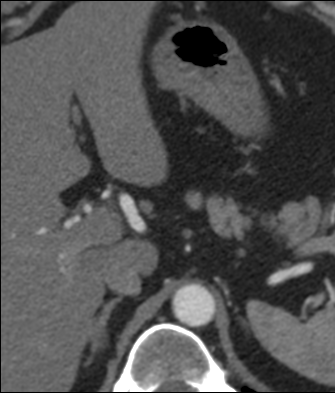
CT angiography of the aorta, axial slice.
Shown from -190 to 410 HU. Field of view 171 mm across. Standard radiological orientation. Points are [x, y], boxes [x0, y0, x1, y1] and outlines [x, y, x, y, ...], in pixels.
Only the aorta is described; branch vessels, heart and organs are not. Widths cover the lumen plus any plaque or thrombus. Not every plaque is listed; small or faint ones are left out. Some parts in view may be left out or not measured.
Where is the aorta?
[174, 284, 214, 325].
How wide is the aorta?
About 21 mm across.
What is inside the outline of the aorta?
Patent lumen: about 260 HU.
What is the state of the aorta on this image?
No aneurysm, dissection or stenosis.